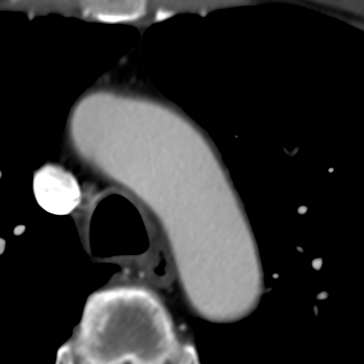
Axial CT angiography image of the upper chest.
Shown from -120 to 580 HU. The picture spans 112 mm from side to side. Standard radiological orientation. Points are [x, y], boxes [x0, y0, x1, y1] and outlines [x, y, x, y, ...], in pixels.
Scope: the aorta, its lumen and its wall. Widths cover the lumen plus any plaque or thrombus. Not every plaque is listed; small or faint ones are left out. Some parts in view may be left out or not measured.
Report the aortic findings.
[{"segment": "aortic arch", "location": "outline [94, 94, 111, 94, 168, 109, 210, 149, 243, 217, 256, 256, 258, 292, 240, 314, 209, 318, 192, 303, 159, 215, 127, 185, 80, 152, 71, 132, 71, 121, 76, 107]", "finding": "not aneurysmal, dissected or narrowed", "size": "seen along its length, about 26 mm in width"}]